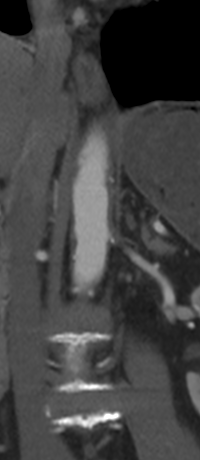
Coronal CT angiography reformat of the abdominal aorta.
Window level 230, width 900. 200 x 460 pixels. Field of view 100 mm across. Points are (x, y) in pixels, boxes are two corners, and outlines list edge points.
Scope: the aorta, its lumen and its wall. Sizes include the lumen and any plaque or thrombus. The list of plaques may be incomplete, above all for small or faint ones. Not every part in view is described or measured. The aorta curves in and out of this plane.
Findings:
Aorta from the diaphragm to the abdominal part (72, 132)-(115, 286): no aneurysm, dissection or stenosis, up to about 18 mm wide on this picture. Non-calcified plaque or thrombus: (108, 171), about 100 HU.
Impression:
No aneurysm, dissection or stenosis here. Atherosclerosis, with non-calcified plaque or thrombus.